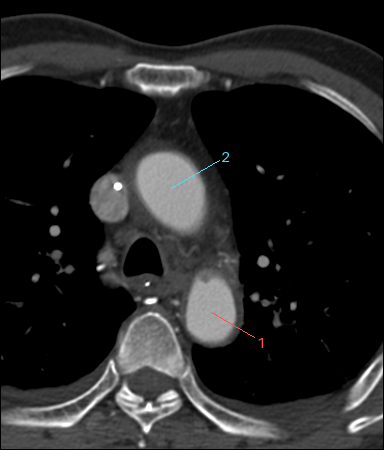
Axial CT angiography image of the chest.
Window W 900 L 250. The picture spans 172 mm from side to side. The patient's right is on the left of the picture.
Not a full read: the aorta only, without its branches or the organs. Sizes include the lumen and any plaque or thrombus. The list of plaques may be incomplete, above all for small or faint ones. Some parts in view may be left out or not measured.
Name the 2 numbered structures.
1. Contrast-filled lumen of the descending thoracic aorta.
2. Contrast-filled lumen of the ascending aorta.
No aneurysm, dissection or stenosis here.